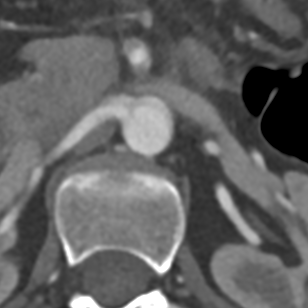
Transverse CT angiography image through the abdomen.
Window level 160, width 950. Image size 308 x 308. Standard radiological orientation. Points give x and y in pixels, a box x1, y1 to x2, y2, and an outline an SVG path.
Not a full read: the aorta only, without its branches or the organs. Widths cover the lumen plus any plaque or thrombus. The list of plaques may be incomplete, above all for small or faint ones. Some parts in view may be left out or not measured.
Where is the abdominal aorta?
x1=123 y1=98 x2=167 y2=153.
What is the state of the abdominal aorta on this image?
No aneurysm, dissection or stenosis.
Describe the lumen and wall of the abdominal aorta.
Patent lumen: about 390 HU.